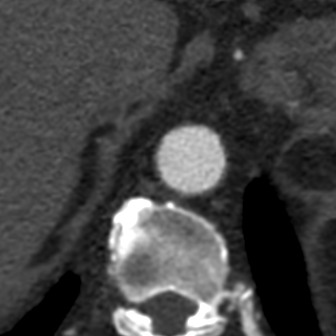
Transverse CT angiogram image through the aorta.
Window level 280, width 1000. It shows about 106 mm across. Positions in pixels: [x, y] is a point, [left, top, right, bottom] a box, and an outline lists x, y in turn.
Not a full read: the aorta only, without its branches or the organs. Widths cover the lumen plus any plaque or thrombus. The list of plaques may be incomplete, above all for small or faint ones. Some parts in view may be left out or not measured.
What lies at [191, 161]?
Contrast-filled lumen of the aorta.
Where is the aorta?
[156, 122, 225, 194].
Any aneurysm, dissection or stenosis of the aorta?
Not aneurysmal, dissected or narrowed.
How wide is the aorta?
23 x 22 mm.
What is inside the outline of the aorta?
Contrast-filled lumen: about 510 HU.